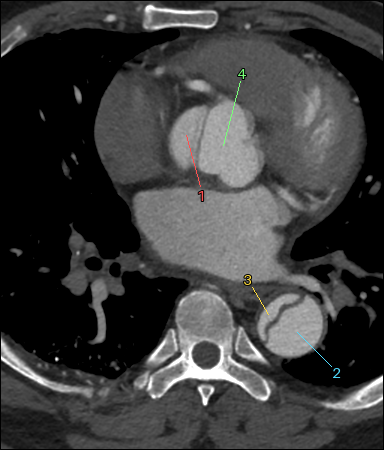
Transverse CT angiography image through the chest.
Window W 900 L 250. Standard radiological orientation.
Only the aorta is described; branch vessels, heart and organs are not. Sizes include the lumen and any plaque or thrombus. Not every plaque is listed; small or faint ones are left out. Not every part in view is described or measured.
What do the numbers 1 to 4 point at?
1. False lumen of the proximal ascending aorta.
2. False lumen of the descending aorta.
3. True lumen of the descending aorta.
4. True lumen of the proximal ascending aorta.
Dissection of the proximal ascending aorta and descending aorta. The ascending aorta is involved: Stanford type A.